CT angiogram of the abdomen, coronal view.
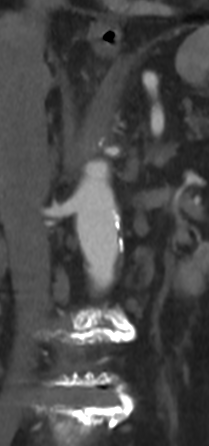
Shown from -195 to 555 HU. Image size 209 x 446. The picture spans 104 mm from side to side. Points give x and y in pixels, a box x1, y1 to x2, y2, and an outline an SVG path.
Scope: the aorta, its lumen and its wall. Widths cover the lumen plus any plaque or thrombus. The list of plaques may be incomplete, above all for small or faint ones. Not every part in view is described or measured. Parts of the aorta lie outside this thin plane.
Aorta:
Abdominal aorta outline M92 163L104 165V182L111 193L112 201L116 203L114 209L119 218V229L116 233L122 241V251L116 261L114 273L110 275L107 282H99L93 274L78 231V217L72 209L73 198L88 177V168Z: single lumen, without aneurysm or stenosis, up to about 20 mm wide on this picture. Wall calcification: (x=117, y=224); (x=120, y=242).
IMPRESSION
No aneurysm, dissection or stenosis here. Atherosclerosis, with calcified plaque.